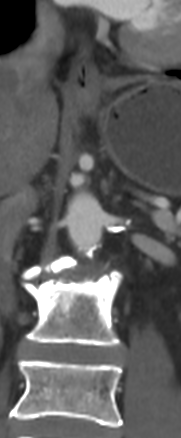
Coronal CT angiogram reformat of the abdominal aorta.
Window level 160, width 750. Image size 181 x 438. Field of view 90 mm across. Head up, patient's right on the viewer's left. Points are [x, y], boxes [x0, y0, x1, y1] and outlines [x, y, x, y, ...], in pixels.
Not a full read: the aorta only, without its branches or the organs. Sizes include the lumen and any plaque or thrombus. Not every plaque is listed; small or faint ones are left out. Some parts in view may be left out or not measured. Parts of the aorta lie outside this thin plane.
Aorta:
Abdominal aorta [67, 195, 106, 256]: not aneurysmal, dissected or narrowed, up to about 18 mm wide on this picture. Wall calcification: [89, 253].
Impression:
No aneurysm, dissection or stenosis here. Atherosclerosis, with calcified plaque.